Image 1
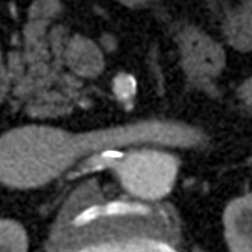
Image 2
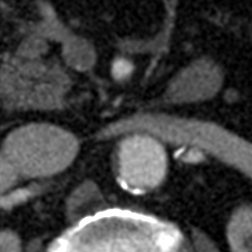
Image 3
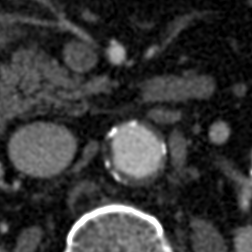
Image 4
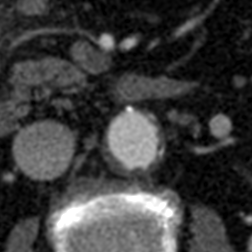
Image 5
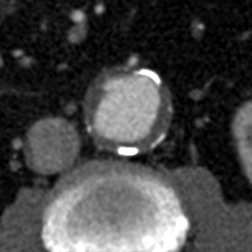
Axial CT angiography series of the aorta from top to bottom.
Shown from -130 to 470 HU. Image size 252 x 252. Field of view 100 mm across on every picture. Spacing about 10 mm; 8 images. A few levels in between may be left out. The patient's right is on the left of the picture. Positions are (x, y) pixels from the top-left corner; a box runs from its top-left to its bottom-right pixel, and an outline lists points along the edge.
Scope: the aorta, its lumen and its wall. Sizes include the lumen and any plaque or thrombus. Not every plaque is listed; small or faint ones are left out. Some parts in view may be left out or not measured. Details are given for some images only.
Image 5. Abdominal aorta (85, 67)-(170, 155): aneurysmal dilatation, diameter about 35 mm. Contrast-filled lumen: (128, 109). Non-calcified plaque or thrombus: (94, 97), along the right anterior wall; (162, 119), on the left posterior side. Calcified plaque: (130, 151), on the posterior side; (152, 75), along the left anterior wall.
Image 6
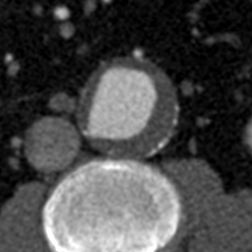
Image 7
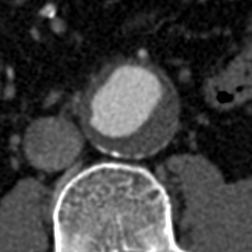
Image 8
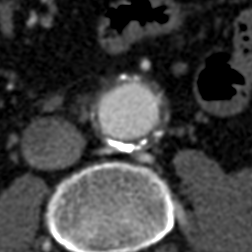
Image 8. Abdominal aorta (91, 75)-(168, 152): aneurysmal dilatation, measuring 31 by 30 mm. Contrast-filled lumen: (127, 112). Non-calcified plaque or thrombus: (121, 80), on the right anterior side; (163, 112), on the left side. Calcified plaque: (129, 148), on the posterior side.
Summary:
Aneurysm of the abdominal aorta, seen from images 5 to 8, widest on image 6 (short axis about 39 mm). Calcified and non-calcified wall material.